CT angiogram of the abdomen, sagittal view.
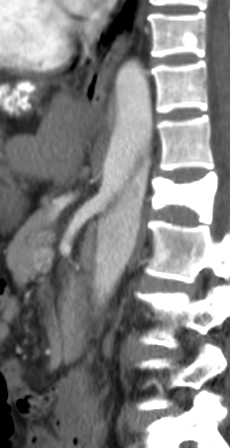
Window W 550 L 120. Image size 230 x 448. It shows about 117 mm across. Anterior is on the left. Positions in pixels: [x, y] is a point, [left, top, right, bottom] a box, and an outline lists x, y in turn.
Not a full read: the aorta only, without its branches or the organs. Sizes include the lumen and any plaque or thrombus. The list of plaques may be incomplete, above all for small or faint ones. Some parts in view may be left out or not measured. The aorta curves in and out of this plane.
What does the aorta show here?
Aorta from the diaphragm to the abdominal part: outline [127, 63, 137, 64, 148, 90, 152, 125, 147, 153, 149, 163, 134, 244, 112, 288, 103, 300, 98, 300, 94, 285, 102, 217, 98, 203, 103, 164, 111, 144, 109, 119, 114, 116, 111, 108, 115, 106, 116, 79]
- finding: dissected, with a true and a false lumen
- size: greatest width here about 23 mm
- true lumen: [132, 123], about 260 HU
- false lumen: [118, 247], about 220 HU